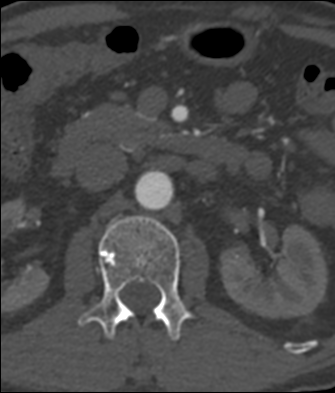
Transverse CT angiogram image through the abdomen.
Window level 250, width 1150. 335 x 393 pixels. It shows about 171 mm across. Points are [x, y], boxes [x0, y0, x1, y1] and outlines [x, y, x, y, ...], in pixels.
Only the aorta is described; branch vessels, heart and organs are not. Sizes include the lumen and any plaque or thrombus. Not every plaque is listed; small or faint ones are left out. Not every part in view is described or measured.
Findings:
Abdominal aorta [136, 172, 172, 209]: single lumen, without aneurysm or stenosis, 20 x 19 mm.
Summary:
No aneurysm, dissection or stenosis here.